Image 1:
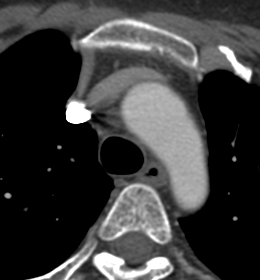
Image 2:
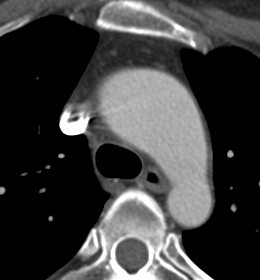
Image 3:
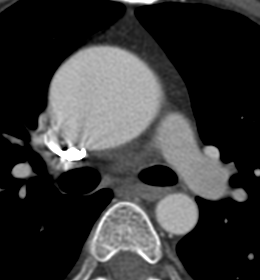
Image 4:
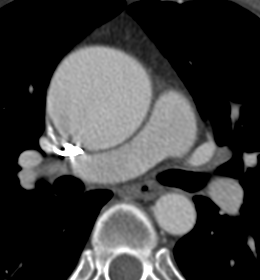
CT angiogram of the aorta, axial stack going downward.
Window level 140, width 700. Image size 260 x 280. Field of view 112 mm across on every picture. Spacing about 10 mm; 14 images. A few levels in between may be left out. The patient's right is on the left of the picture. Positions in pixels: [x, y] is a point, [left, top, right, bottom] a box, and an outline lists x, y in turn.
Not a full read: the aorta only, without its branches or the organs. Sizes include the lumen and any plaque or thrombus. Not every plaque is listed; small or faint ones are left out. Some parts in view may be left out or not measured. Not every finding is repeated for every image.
Image 1. Aortic arch outline [140, 82, 150, 82, 178, 96, 195, 124, 203, 148, 206, 170, 205, 198, 195, 208, 184, 208, 176, 200, 167, 167, 126, 126, 121, 115, 124, 97]: not aneurysm-sized on this cut, with no dissection or stenosis, cut lengthwise, about 24 mm wide.
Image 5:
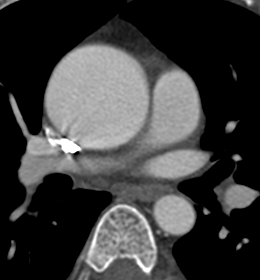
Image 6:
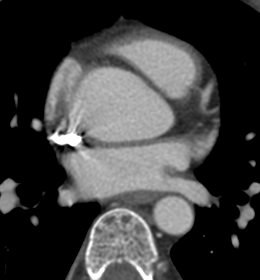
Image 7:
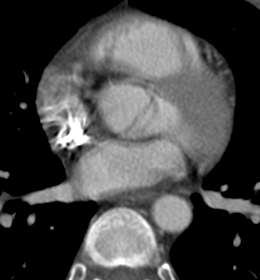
Image 5. Proximal ascending aorta outline [85, 45, 112, 46, 128, 54, 144, 70, 148, 85, 148, 112, 144, 126, 124, 144, 109, 150, 83, 147, 60, 137, 51, 128, 46, 112, 46, 89, 53, 71, 68, 53]: aneurysmal dilatation, measuring 46 by 45 mm. Descending aorta outline [165, 195, 182, 196, 191, 205, 194, 223, 184, 233, 169, 233, 157, 223, 154, 204]: no aneurysm, dissection or stenosis, 19 x 16 mm.
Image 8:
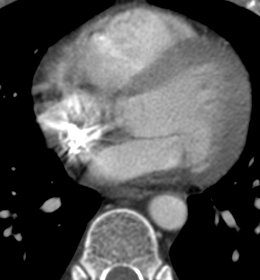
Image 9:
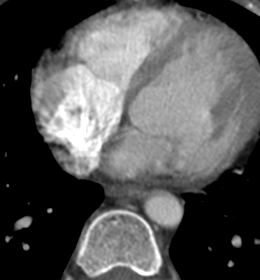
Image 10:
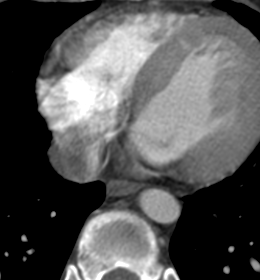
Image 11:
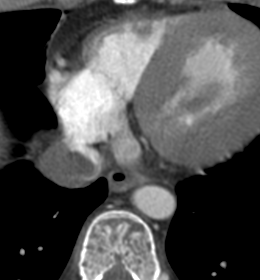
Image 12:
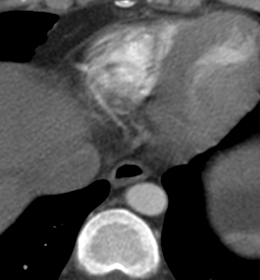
Image 11. Aorta outline [142, 185, 156, 185, 173, 196, 175, 207, 167, 217, 156, 219, 137, 208, 134, 192]: no aneurysm, dissection or stenosis, short axis about 14 mm (oblique cut).
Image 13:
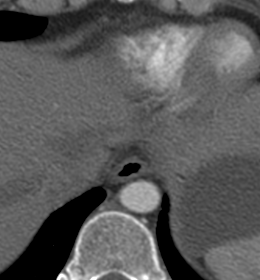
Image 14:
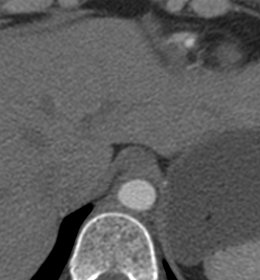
Image 14. Aorta outline [131, 179, 147, 181, 155, 189, 155, 199, 147, 209, 131, 209, 118, 200, 118, 190]: not aneurysmal, dissected or narrowed, measuring 17 by 13 mm.
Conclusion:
Aneurysm of the ascending aorta and aortic arch, seen from images 2 to 5, widest on image 5 (short axis about 45 mm).